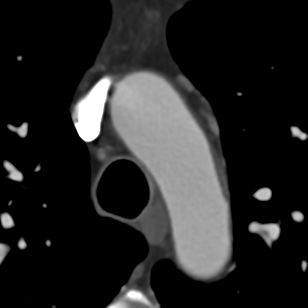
CT angiogram of the upper chest, axial slice.
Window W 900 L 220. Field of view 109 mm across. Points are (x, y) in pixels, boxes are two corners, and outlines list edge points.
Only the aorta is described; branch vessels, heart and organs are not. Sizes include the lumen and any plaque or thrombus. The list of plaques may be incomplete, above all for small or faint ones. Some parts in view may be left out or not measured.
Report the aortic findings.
[{"segment": "aortic arch", "location": "outline (135, 72) (151, 72) (173, 88) (201, 129) (211, 153) (220, 161) (220, 177) (228, 203) (230, 248) (224, 264) (210, 276) (191, 274) (181, 265) (172, 234) (172, 220) (161, 188) (113, 124) (111, 98) (115, 86)", "finding": "not aneurysmal, dissected or narrowed", "size": "cut lengthwise, about 25 mm wide"}]